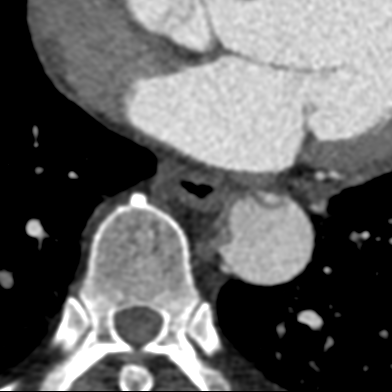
Transverse CT angiogram image through the chest.
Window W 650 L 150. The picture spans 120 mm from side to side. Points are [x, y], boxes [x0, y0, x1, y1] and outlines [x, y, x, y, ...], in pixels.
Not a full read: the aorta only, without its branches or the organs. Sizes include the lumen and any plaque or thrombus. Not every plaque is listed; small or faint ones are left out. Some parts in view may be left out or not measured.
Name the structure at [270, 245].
False lumen of the descending aorta.
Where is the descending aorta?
[223, 193, 311, 284].
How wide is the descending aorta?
Diameter about 28 mm.
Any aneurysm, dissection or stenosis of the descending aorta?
Dissection.
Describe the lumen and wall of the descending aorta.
True lumen: [240, 209], on the right anterior side. False lumen: [270, 245], about 280 HU.